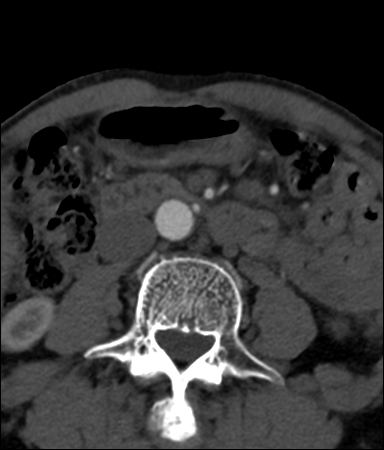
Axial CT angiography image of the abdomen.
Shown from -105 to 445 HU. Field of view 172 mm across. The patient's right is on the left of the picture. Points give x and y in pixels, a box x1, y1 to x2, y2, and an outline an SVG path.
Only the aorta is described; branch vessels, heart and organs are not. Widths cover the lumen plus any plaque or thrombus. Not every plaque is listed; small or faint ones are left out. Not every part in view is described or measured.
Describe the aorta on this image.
Abdominal aorta outline M170 201H179L191 213V225L181 237L165 236L158 229V210L163 203Z: single lumen, without aneurysm or stenosis, diameter about 16 mm. Patent lumen: near 240 HU.